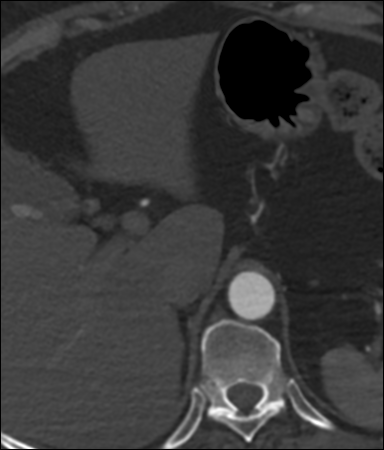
Transverse CT angiography image through the aorta.
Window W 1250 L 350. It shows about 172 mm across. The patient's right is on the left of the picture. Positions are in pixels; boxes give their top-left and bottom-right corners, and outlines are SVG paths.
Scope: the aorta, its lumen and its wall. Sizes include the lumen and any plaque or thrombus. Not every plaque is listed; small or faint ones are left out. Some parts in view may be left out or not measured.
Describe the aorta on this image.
Aorta outline M241 272L260 273L272 285L273 304L265 315L244 318L233 310L228 300V291L230 283Z: not aneurysmal, dissected or narrowed, measuring 22 by 20 mm.